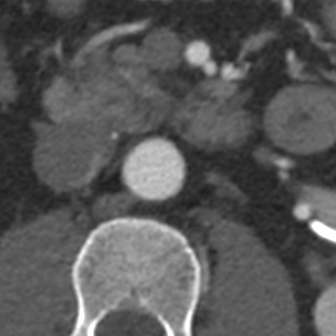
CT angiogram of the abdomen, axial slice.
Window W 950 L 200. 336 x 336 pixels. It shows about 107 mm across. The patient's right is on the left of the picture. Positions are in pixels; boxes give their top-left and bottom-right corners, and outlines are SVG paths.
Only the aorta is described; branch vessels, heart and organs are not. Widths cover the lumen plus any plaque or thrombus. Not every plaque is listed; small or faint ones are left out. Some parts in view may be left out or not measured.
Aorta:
Abdominal aorta outline M145 141H166L181 160V180L171 195L143 197L126 182L128 156Z: no aneurysm, dissection or stenosis, diameter about 18 mm.
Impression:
No aneurysm, dissection or stenosis here.